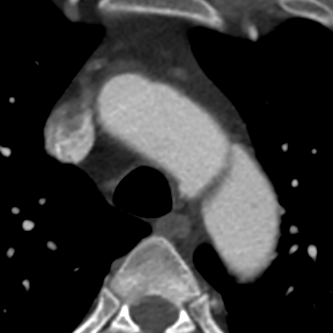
CT angiography of the upper chest, axial slice.
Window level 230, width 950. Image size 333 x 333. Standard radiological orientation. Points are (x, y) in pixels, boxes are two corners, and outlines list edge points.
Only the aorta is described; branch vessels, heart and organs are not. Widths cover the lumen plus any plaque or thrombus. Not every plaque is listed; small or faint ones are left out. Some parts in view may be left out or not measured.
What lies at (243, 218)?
False lumen of the aortic arch.
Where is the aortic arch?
Outline (117, 75) (141, 75) (150, 82) (175, 88) (199, 105) (227, 140) (238, 144) (256, 164) (275, 197) (277, 232) (273, 257) (253, 274) (242, 276) (225, 261) (207, 230) (199, 198) (183, 196) (173, 175) (103, 128) (96, 99) (103, 85).
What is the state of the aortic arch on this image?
Partly dissected.
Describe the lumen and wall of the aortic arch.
True lumen: (165, 127), about 420 HU. False lumen: outline (228, 143) (238, 144) (256, 164) (277, 204) (277, 232) (270, 250) (273, 257) (249, 276) (242, 276) (225, 261) (202, 215) (202, 204) (211, 198) (221, 185) (223, 176) (228, 174) (226, 168) (221, 168), near 400 HU.